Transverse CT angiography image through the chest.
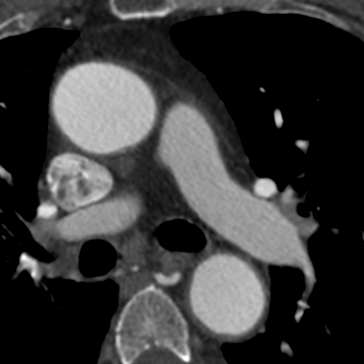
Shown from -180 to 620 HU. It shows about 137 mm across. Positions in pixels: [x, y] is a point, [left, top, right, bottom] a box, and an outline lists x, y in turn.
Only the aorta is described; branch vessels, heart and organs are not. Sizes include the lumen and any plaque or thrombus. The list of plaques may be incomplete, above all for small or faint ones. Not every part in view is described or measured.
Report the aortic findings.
Ascending aorta: outline [85, 62, 110, 62, 130, 69, 155, 96, 155, 123, 135, 146, 124, 152, 103, 155, 88, 153, 76, 146, 56, 124, 51, 110, 56, 84, 69, 67]
- finding: slightly wide (borderline), with no dissection or stenosis
- size: about 38 mm across
Descending thoracic aorta: outline [213, 254, 240, 257, 262, 281, 265, 322, 258, 333, 235, 340, 217, 340, 206, 335, 193, 320, 186, 306, 186, 284, 195, 268]
- finding: wider than usual
- size: about 32 mm across
- non-calcified wall material: [258, 327], on the left posterior side